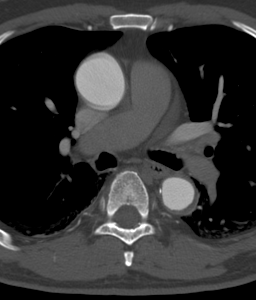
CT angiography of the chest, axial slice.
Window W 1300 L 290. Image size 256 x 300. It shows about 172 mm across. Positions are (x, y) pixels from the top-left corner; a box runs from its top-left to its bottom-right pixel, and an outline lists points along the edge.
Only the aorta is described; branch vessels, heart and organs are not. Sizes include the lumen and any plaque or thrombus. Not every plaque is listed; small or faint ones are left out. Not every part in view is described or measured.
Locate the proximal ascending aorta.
(76, 53)-(124, 109).
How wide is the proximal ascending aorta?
Measuring 38 by 32 mm.
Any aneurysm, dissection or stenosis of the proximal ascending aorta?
Slightly wide (borderline), with no dissection or stenosis.
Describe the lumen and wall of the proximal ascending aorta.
Contrast-filled lumen: near 500 HU.
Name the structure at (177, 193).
Contrast-filled lumen of the descending aorta.
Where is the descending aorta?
(160, 177)-(195, 213).
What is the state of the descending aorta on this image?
No aneurysm, dissection or stenosis.
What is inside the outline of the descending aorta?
Contrast-filled lumen: about 510 HU. Non-calcified plaque or thrombus: outline (194, 197) (194, 204) (189, 210) (183, 213) (174, 212) (174, 210) (185, 208) (192, 202), on the left posterior side.
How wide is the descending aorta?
Diameter about 25 mm.